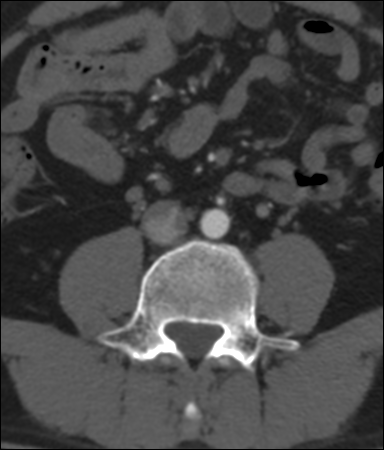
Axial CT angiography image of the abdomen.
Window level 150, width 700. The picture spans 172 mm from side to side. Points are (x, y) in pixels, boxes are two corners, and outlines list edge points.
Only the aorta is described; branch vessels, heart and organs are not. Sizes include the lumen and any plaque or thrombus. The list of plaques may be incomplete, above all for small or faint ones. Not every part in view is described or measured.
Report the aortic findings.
Abdominal aorta (203, 210)-(227, 236): normal, 12 x 11 mm.